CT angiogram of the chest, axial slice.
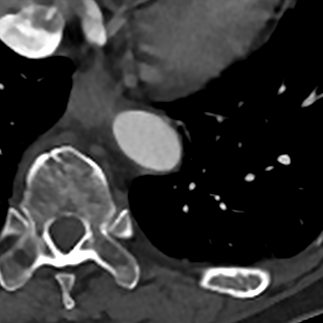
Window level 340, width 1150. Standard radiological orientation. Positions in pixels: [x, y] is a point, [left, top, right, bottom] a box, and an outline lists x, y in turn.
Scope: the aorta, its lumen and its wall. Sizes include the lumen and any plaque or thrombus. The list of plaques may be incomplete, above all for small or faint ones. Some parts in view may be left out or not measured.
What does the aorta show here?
[{"segment": "descending aorta", "location": "outline [125, 111, 144, 111, 160, 118, 172, 130, 179, 146, 179, 158, 171, 168, 155, 168, 139, 163, 120, 146, 113, 132, 113, 123]", "finding": "single lumen, without aneurysm or stenosis"}]